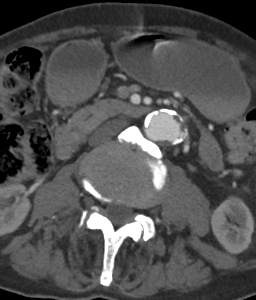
CT angiogram of the abdomen, axial slice.
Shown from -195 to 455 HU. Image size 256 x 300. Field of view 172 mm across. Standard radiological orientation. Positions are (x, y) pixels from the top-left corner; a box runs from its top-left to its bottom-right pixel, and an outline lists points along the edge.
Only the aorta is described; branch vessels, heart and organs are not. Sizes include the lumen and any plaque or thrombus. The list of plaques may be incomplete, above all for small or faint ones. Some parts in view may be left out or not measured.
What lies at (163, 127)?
Patent lumen of the abdominal aorta.
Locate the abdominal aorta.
(144, 109)-(186, 146).
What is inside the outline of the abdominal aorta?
Patent lumen: outline (159, 112) (172, 116) (172, 119) (179, 125) (178, 130) (180, 133) (171, 141) (169, 139) (152, 139) (147, 135) (146, 128) (151, 125) (150, 122) (152, 117), near 270 HU. Non-calcified wall material: (164, 143), on the posterior side; (182, 126), on the left side. Calcified plaque: (147, 120), along the right anterior wall; (171, 112), on the anterior side; (179, 140), along the left posterior wall.
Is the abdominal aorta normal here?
Wider than usual; no dissection or stenosis.
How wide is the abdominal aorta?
Measuring 29 by 25 mm.